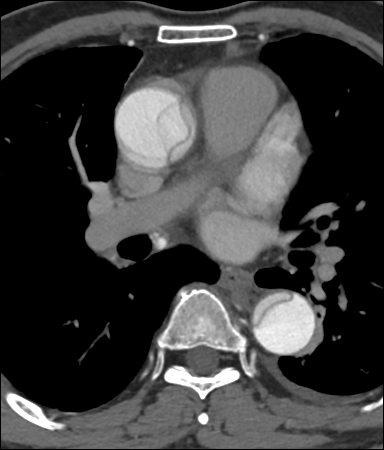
Transverse CT angiogram image through the chest.
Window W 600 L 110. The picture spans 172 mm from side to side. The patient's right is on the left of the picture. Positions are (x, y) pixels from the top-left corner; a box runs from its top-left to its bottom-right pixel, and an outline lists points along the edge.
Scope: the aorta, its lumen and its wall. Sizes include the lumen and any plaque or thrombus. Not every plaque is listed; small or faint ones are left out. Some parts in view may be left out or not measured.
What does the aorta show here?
Proximal ascending aorta outline (141, 89) (163, 89) (176, 95) (191, 114) (194, 125) (194, 135) (189, 146) (177, 158) (161, 167) (145, 168) (135, 164) (123, 152) (117, 138) (117, 111) (129, 95): dissected, with a true and a false lumen, 36 x 35 mm. True lumen: outline (188, 139) (191, 139) (189, 146) (177, 158) (171, 159) (174, 146), on the left posterior side; (188, 117), on the left side. False lumen: (149, 123), about 280 HU.
Descending thoracic aorta outline (277, 293) (297, 294) (318, 313) (323, 332) (318, 344) (308, 353) (293, 356) (282, 351) (273, 351) (255, 336) (255, 308) (268, 296): dissection, with two lumens, measuring 32 by 27 mm. True lumen: outline (277, 293) (287, 293) (287, 296) (273, 302) (268, 310) (263, 311) (261, 319) (254, 323) (255, 308) (268, 296), on the right anterior side. False lumen: outline (293, 294) (302, 297) (314, 314) (312, 334) (308, 342) (296, 350) (270, 350) (255, 336) (254, 327) (276, 303) (291, 300), near 350 HU. Non-calcified wall material: outline (315, 315) (320, 317) (323, 326) (320, 341) (308, 353) (293, 356) (293, 351) (303, 348) (311, 339) (315, 329), on the left posterior side.
Stanford type A dissection, since it involves the ascending aorta.